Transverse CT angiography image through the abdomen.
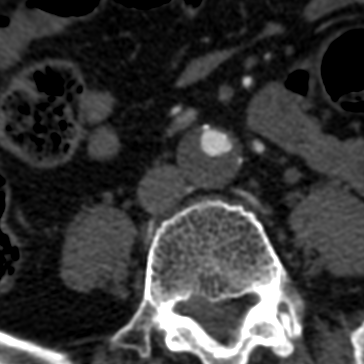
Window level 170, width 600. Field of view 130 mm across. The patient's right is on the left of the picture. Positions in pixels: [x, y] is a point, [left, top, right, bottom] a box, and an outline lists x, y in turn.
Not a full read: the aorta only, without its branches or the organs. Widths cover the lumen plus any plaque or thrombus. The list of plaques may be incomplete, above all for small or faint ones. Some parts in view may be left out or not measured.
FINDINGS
Abdominal aorta outline [204, 125, 229, 131, 238, 144, 240, 165, 234, 175, 221, 184, 196, 184, 183, 175, 177, 163, 177, 144, 181, 136]: stenosis, 23 x 21 mm. Patent lumen: outline [204, 131, 223, 133, 230, 148, 220, 154, 208, 154, 201, 147], on the left anterior side, 20% of the cross-section. Non-calcified plaque or thrombus: [201, 167], near 40 HU.
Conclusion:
Stenosis of the abdominal aorta.